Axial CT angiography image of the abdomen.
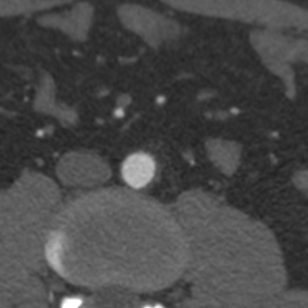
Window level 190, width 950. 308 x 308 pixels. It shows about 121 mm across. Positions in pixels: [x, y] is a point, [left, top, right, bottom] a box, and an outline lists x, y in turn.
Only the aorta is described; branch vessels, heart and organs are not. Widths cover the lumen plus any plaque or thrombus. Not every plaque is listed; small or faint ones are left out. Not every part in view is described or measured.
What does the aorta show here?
Abdominal aorta: outline [135, 154, 145, 154, 159, 166, 157, 177, 148, 187, 133, 187, 123, 177, 123, 164, 130, 155]
- finding: no aneurysm, dissection or stenosis
- size: diameter about 14 mm
- patent lumen: near 370 HU